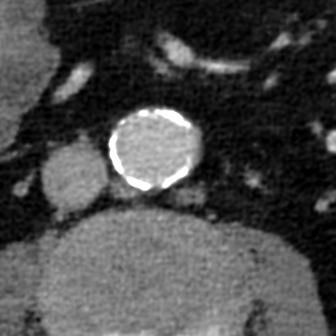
Axial CT image of the abdomen.
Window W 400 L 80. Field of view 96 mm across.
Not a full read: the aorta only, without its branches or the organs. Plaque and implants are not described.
The image passes through the abdominal aorta.
Venous phase. The aortic blood measures about 160 HU.